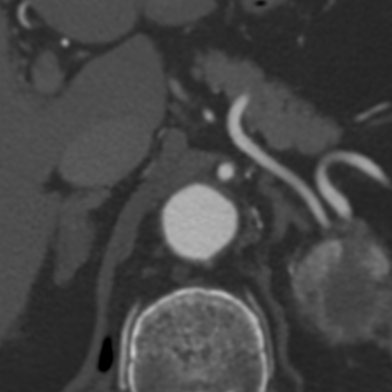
Axial CT angiogram image of the aorta.
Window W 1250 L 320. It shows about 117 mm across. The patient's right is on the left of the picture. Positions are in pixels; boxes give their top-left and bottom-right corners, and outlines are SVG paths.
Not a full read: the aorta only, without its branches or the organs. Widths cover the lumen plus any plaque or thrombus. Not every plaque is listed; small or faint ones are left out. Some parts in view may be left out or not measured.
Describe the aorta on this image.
Aorta: x1=162 y1=185 x2=237 y2=260
- finding: not aneurysmal, dissected or narrowed
- size: about 23 mm across
- contrast-filled lumen: near 540 HU